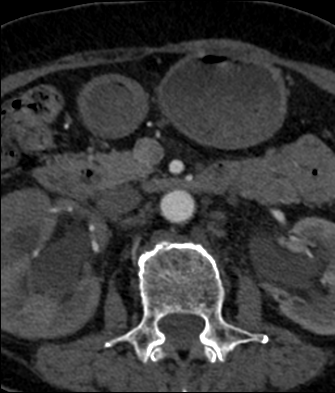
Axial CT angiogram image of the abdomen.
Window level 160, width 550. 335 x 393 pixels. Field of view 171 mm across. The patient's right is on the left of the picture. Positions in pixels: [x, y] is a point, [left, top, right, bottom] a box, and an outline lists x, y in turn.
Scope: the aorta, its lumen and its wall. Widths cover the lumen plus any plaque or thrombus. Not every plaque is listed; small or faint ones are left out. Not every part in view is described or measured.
Findings:
Abdominal aorta [161, 190, 193, 222]: single lumen, without aneurysm or stenosis, diameter about 17 mm.
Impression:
No aneurysm, dissection or stenosis here.